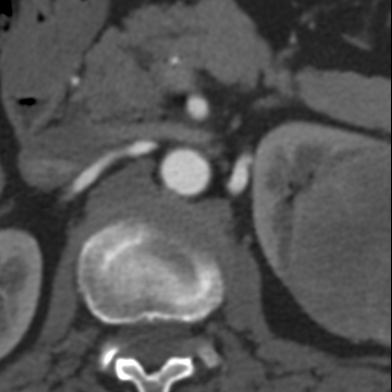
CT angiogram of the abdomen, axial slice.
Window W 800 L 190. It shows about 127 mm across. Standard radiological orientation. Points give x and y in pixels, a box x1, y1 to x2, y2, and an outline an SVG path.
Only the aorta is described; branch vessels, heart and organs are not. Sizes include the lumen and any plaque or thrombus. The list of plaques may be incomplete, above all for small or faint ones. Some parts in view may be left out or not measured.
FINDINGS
Abdominal aorta outline M179 148L198 152L209 167V178L198 193L180 195L164 184L162 163Z: not aneurysmal, dissected or narrowed, 16 x 15 mm.
Conclusion:
No aneurysm, dissection or stenosis here.